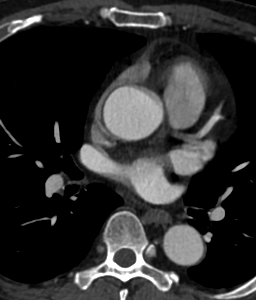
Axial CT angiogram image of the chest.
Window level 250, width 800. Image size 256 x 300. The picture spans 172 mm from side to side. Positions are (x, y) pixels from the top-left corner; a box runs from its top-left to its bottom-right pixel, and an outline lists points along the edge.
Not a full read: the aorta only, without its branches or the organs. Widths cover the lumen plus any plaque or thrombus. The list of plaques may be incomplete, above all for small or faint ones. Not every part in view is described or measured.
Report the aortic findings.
Proximal ascending aorta outline (123, 86) (136, 86) (152, 92) (158, 97) (162, 104) (161, 121) (144, 137) (138, 139) (124, 139) (113, 134) (106, 126) (103, 116) (105, 102) (112, 92): borderline calibre; not dissected or narrowed, diameter about 38 mm.
Descending thoracic aorta outline (179, 225) (187, 225) (193, 228) (201, 239) (202, 254) (194, 263) (177, 263) (167, 255) (164, 249) (165, 234) (172, 227): unremarkable, diameter about 27 mm.